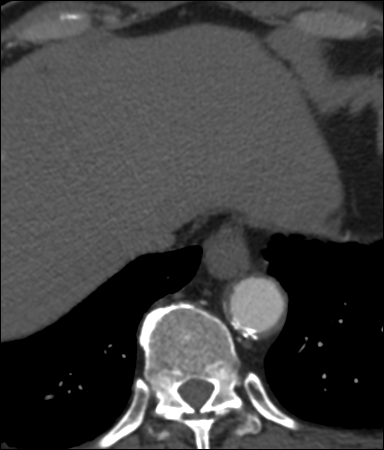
Transverse CT angiography image through the chest.
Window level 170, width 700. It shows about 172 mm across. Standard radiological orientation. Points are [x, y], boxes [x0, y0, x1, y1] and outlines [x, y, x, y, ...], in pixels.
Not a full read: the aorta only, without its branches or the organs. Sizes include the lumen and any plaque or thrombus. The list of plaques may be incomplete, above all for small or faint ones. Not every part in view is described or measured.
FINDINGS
Descending thoracic aorta [230, 279, 282, 336]: single lumen, without aneurysm or stenosis, measuring 27 by 23 mm. Wall calcification: [237, 324], along the right posterior wall; [250, 331], on the posterior side.
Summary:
No aneurysm, dissection or stenosis here. Aortic wall calcification.